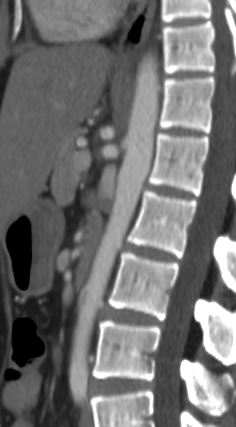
Sagittal CT angiogram reformat of the abdominal aorta.
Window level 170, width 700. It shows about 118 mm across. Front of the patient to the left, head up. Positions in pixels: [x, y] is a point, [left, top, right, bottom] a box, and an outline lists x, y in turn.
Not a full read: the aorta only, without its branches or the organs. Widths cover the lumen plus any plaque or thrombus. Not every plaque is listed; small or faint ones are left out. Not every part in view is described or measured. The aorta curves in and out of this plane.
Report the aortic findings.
Aorta from the diaphragm to the abdominal part: outline [144, 59, 153, 59, 156, 64, 157, 81, 157, 112, 149, 168, 121, 237, 121, 245, 109, 267, 101, 303, 89, 327, 85, 344, 86, 385, 72, 388, 70, 376, 76, 329, 86, 286, 113, 211, 126, 153, 122, 142, 128, 135, 137, 79]
- finding: unremarkable
- size: cut off-center by this plane